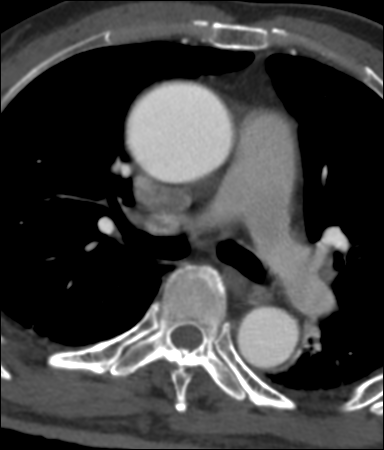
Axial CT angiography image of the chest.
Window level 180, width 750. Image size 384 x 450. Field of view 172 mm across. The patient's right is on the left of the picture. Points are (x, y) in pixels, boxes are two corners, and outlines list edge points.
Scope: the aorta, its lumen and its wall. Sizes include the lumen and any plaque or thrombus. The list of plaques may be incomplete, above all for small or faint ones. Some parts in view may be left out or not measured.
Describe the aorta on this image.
Ascending aorta (129, 84)-(230, 182): aneurysmal, measuring 46 by 44 mm. Contrast-filled lumen: about 370 HU.
Descending thoracic aorta (239, 308)-(296, 365): single lumen, without aneurysm or stenosis, diameter about 26 mm.